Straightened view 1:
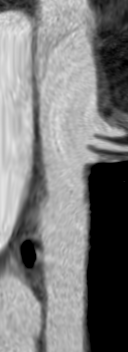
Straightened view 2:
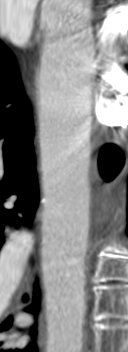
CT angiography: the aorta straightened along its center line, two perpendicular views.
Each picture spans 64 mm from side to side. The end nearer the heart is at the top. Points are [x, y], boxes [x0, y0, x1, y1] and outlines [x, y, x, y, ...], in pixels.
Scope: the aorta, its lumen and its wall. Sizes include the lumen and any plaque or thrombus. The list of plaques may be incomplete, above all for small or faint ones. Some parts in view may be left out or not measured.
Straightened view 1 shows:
Aorta from the ascending part to the descending thoracic part outline [40, 0, 86, 0, 93, 20, 88, 42, 96, 113, 103, 121, 99, 133, 93, 134, 94, 144, 92, 135, 86, 145, 88, 161, 80, 174, 86, 211, 81, 351, 47, 351, 47, 272, 40, 229, 50, 195, 37, 78]: not aneurysmal, dissected or narrowed, up to about 28 mm wide on this picture.
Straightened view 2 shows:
Aorta from the ascending part to the descending thoracic part outline [43, 0, 88, 0, 96, 60, 91, 78, 95, 107, 91, 114, 86, 173, 89, 193, 80, 351, 47, 351, 49, 333, 42, 256, 45, 192, 38, 104, 38, 78, 45, 42, 45, 30, 40, 25]: no aneurysm, dissection or stenosis, greatest width here about 28 mm.
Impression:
No aneurysm, dissection or stenosis here.